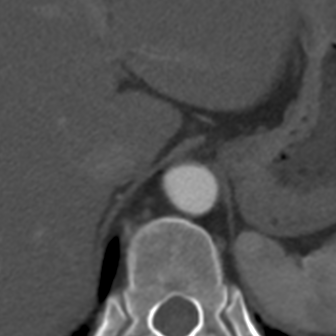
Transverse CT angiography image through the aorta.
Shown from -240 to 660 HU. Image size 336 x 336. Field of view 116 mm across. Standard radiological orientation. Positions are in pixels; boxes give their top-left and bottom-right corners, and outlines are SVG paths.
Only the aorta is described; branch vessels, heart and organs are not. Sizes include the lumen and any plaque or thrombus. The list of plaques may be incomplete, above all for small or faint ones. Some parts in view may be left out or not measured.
Aorta:
Aorta x1=163 y1=162 x2=218 y2=214: no aneurysm, dissection or stenosis, about 19 mm across. Contrast-filled lumen: about 340 HU.
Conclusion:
No aneurysm, dissection or stenosis here.